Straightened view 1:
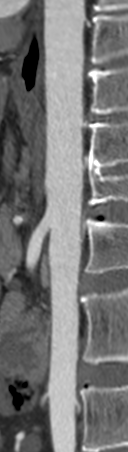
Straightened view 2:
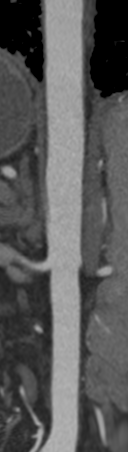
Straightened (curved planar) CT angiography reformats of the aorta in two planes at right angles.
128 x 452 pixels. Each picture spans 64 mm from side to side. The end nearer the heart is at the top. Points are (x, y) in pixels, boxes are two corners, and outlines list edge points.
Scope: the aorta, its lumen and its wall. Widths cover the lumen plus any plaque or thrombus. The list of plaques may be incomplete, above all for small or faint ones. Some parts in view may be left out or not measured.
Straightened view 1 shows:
Aorta from the descending thoracic part to the abdominal part outline (45, 0) (83, 0) (84, 5) (73, 451) (54, 450) (47, 394) (53, 321) (50, 232) (41, 232) (40, 228) (48, 198) (45, 187): unremarkable, greatest width here about 18 mm.
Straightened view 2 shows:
Aorta from the descending thoracic part to the abdominal part outline (45, 0) (82, 0) (80, 20) (82, 83) (80, 91) (83, 146) (79, 234) (81, 263) (76, 269) (78, 280) (78, 384) (77, 432) (73, 451) (40, 451) (51, 435) (53, 427) (52, 366) (54, 363) (52, 273) (44, 266) (49, 252) (48, 195) (45, 180) (49, 149): normal, greatest width here about 18 mm.
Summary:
Normal aorta here.